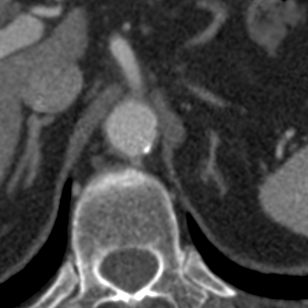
Axial CT angiogram image of the aorta.
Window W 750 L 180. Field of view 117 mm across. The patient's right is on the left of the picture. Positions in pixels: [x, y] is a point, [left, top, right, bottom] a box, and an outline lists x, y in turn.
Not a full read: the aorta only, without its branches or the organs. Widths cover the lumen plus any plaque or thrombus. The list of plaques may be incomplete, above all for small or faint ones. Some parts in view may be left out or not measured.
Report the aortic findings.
Aorta outline [126, 102, 144, 105, 154, 115, 155, 141, 147, 154, 127, 154, 110, 140, 107, 121]: no aneurysm, dissection or stenosis, about 20 mm across. Patent lumen: about 260 HU. Wall calcification: [146, 149], on the left posterior side.